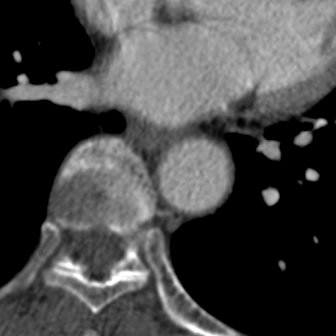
Axial CT angiography image of the chest.
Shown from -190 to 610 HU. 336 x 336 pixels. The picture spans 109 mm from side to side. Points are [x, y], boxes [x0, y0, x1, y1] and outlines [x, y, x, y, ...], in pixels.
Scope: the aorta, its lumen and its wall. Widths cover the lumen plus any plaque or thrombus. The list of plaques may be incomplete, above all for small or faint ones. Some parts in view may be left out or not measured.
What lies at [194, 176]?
Patent lumen of the descending thoracic aorta.
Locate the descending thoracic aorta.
[160, 139, 227, 210].
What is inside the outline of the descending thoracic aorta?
Patent lumen: near 280 HU.
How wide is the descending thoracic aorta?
About 23 mm across.
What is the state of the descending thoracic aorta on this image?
Single lumen, without aneurysm or stenosis.